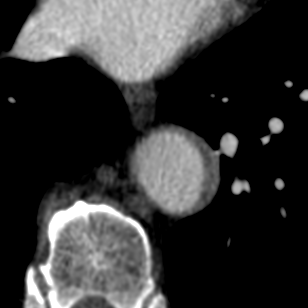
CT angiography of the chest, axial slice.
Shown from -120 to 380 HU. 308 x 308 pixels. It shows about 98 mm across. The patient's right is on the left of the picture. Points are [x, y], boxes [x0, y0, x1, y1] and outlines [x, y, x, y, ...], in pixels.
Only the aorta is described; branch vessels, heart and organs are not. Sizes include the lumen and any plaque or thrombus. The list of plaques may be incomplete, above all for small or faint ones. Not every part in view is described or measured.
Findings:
Descending thoracic aorta outline [172, 130, 198, 136, 211, 154, 217, 172, 211, 197, 201, 207, 185, 213, 160, 207, 140, 177, 146, 145, 155, 136]: single lumen, without aneurysm or stenosis, short axis about 24 mm (oblique cut). Lumen: outline [166, 134, 172, 140, 182, 136, 200, 157, 202, 179, 198, 196, 189, 207, 182, 209, 168, 209, 164, 202, 159, 202, 148, 193, 149, 187, 141, 177, 150, 147, 157, 138, 162, 139, 164, 146], about 200 HU. Non-calcified plaque or thrombus: outline [185, 132, 204, 142, 217, 172, 211, 197, 197, 209, 192, 205, 199, 196, 203, 168, 199, 153, 184, 140], along the left wall.
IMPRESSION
No aneurysm, dissection or stenosis here. Atherosclerosis, with non-calcified plaque or thrombus.